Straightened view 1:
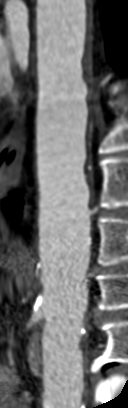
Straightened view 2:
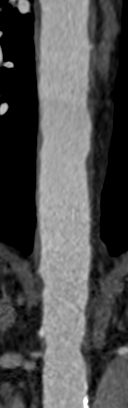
Straightened (curved planar) CT angiogram reformats of the aorta in two planes at right angles.
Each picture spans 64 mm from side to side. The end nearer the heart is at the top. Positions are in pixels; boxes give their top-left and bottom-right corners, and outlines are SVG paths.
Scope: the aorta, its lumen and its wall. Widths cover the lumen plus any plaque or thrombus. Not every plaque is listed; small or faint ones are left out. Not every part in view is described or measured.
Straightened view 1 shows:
Aorta from the descending thoracic part to the abdominal part outline M36 0H91L93 87L86 122L92 126L87 167L93 191L86 209L92 240L81 320L89 326L81 367L87 407L41 404L47 320L32 310L44 288L35 273L41 259L33 129L39 108Z: no aneurysm, dissection or stenosis, greatest width here about 28 mm. Non-calcified plaque or thrombus: (x=82, y=345); (x=86, y=68); (x=87, y=143). Calcified plaque: (x=38, y=301); (x=39, y=265); (x=47, y=407); (x=82, y=407); (x=83, y=331).
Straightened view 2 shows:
Aorta from the descending thoracic part to the abdominal part outline M37 0H90L92 11V109L86 111L94 157L82 348L89 407H43Z: no aneurysm, dissection or stenosis, up to about 28 mm wide on this picture. Non-calcified plaque or thrombus: (x=39, y=21); (x=88, y=166). Calcified plaque: (x=42, y=332); (x=85, y=401).
Summary:
No aneurysm, dissection or stenosis here. Atherosclerosis, with calcified plaque and non-calcified plaque or thrombus.